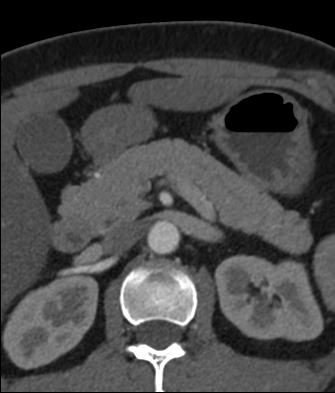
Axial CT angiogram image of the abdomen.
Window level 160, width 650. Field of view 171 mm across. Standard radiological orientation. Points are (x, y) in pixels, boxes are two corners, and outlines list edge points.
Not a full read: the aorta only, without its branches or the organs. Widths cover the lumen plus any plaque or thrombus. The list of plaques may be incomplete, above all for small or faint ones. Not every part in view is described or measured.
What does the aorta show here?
Abdominal aorta: (148, 221)-(178, 253)
- finding: normal
- size: 17 x 16 mm